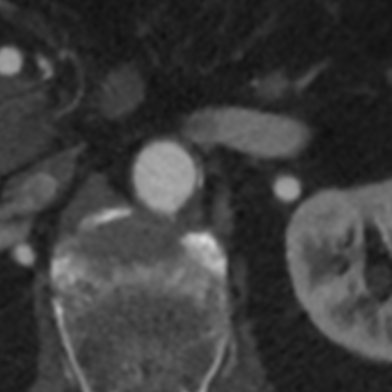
Transverse CT angiogram image through the abdomen.
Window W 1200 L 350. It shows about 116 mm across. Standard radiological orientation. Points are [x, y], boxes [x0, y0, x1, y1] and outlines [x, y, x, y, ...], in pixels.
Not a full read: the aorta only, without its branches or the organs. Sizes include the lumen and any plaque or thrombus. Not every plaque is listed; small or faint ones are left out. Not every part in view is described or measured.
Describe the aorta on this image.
Abdominal aorta [135, 141, 198, 213]: not aneurysmal, dissected or narrowed, measuring 21 by 18 mm. Lumen: near 510 HU.